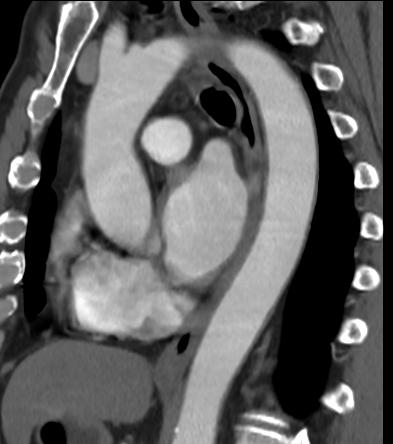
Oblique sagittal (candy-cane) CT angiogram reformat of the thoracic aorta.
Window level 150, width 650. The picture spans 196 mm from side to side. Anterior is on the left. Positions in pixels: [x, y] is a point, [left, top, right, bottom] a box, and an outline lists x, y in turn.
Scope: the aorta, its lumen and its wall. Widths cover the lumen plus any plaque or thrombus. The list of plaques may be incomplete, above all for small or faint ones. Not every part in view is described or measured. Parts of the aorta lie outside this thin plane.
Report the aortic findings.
[{"segment": "aorta from the ascending part to the arch", "location": "outline [164, 38, 186, 41, 189, 51, 146, 111, 133, 136, 133, 153, 146, 181, 149, 198, 88, 209, 82, 165, 86, 113, 95, 85, 111, 65, 131, 50]", "finding": "single lumen, without aneurysm or stenosis", "size": "only partly in this plane"},
{"segment": "aorta from the arch to the diaphragm", "location": "outline [238, 40, 255, 40, 282, 60, 306, 95, 316, 148, 312, 216, 294, 266, 273, 303, 276, 306, 222, 395, 213, 442, 172, 443, 197, 350, 220, 298, 255, 241, 264, 212, 269, 173, 266, 130, 255, 93, 225, 53, 225, 46]", "finding": "single lumen, without aneurysm or stenosis", "size": "greatest width here about 25 mm"}]